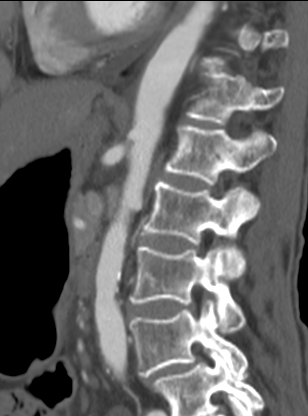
Sagittal CT angiography reformat of the abdominal aorta.
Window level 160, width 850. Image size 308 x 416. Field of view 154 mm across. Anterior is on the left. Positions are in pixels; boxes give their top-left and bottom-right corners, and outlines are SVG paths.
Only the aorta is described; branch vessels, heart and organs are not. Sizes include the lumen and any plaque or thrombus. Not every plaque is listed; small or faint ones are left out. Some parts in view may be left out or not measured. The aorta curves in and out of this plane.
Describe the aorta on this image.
Aorta from the diaphragm to the abdominal part outline M195 1H214L211 19L164 110L142 188V204L127 218L124 257L114 294L123 318L126 361L122 374L115 375L101 353L96 326L97 265L129 174L128 133L141 78L162 40L184 20Z: not aneurysmal, dissected or narrowed, greatest width here about 18 mm. Calcified plaque: (x=118, y=275).